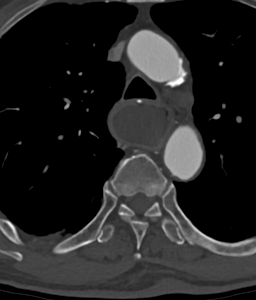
CT angiography of the chest, axial slice.
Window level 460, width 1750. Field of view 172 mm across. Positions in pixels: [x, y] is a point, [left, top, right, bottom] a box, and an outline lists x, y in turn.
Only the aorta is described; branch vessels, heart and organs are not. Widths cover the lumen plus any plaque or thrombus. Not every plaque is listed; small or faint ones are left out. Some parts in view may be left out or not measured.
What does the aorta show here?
Ascending aorta [127, 30, 186, 86]: single lumen, without aneurysm or stenosis, short axis about 28 mm (oblique cut). Lumen: about 660 HU. Wall calcification: [180, 80], on the left posterior side.
Descending aorta [164, 126, 202, 179]: no aneurysm, dissection or stenosis, about 26 mm wide, cut at a slant. Lumen: near 670 HU.